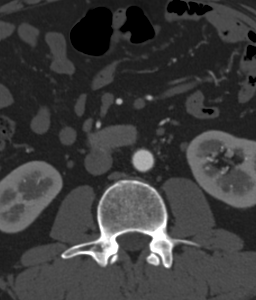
CT angiography of the abdomen, axial slice.
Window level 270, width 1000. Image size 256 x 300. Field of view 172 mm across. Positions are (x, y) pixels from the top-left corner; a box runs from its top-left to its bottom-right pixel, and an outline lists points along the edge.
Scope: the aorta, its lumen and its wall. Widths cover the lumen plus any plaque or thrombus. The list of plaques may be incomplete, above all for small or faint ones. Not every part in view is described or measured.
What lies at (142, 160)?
Lumen of the abdominal aorta.
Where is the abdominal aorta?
Outline (138, 150) (146, 150) (152, 155) (153, 163) (146, 170) (139, 170) (133, 164) (133, 156).
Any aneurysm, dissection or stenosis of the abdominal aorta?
Unremarkable.
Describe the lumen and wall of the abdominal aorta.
Lumen: near 440 HU.
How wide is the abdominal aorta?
About 14 mm across.